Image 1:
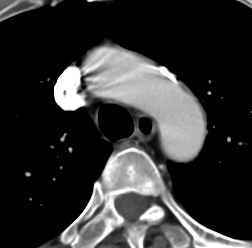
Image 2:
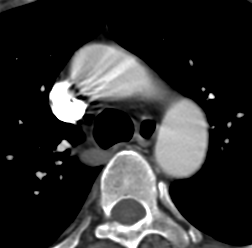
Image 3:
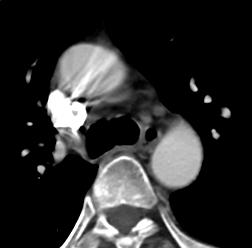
CT angiogram of the aorta, axial stack going downward.
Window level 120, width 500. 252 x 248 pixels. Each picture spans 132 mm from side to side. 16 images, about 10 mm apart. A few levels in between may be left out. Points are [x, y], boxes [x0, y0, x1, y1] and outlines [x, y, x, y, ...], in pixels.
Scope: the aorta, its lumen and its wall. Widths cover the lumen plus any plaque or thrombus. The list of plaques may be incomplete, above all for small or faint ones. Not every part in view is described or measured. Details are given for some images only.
Image 1. Aortic arch outline [101, 48, 113, 48, 136, 57, 146, 58, 162, 66, 186, 86, 202, 107, 205, 119, 203, 139, 191, 156, 185, 159, 170, 157, 163, 148, 157, 120, 142, 108, 100, 96, 84, 87, 80, 79, 83, 63, 92, 52]: no aneurysm, dissection or stenosis, cut lengthwise, about 26 mm wide. Wall calcification: [169, 75].
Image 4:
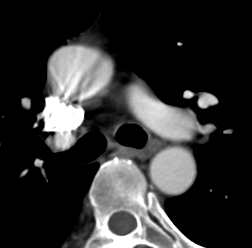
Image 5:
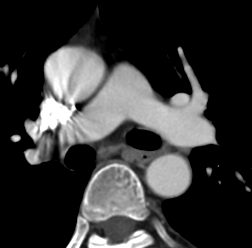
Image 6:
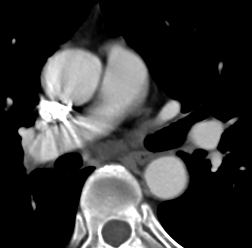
Image 4. Ascending aorta outline [75, 46, 92, 47, 101, 52, 108, 62, 110, 75, 107, 82, 98, 92, 88, 97, 66, 96, 55, 87, 51, 79, 53, 60, 64, 49]: not aneurysmal, dissected or narrowed, about 30 mm across. Descending thoracic aorta outline [168, 149, 181, 150, 193, 163, 191, 180, 182, 189, 176, 191, 165, 191, 158, 188, 152, 179, 154, 159]: single lumen, without aneurysm or stenosis, measuring 23 by 22 mm.
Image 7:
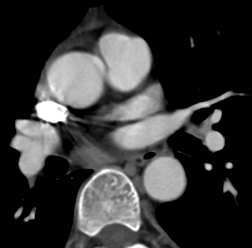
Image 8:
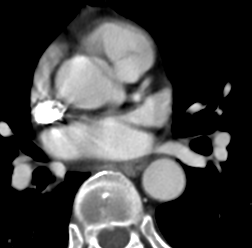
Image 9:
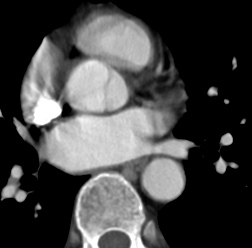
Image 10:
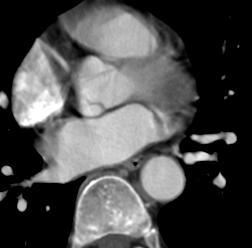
Image 9. Proximal ascending aorta outline [88, 62, 94, 62, 120, 76, 128, 87, 128, 95, 121, 101, 108, 102, 98, 106, 83, 106, 76, 103, 70, 96, 70, 77, 79, 66]: single lumen, without aneurysm or stenosis, short axis about 23 mm (oblique cut). Descending thoracic aorta outline [159, 159, 167, 159, 175, 163, 182, 174, 181, 188, 172, 198, 155, 199, 144, 189, 143, 176, 146, 167]: single lumen, without aneurysm or stenosis, about 21 mm across.
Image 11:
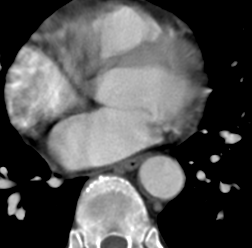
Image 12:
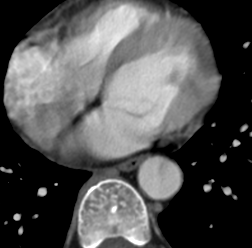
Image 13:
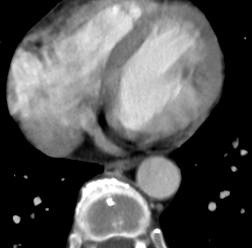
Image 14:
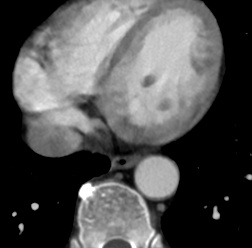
Image 13. Descending thoracic aorta outline [155, 158, 168, 160, 177, 171, 175, 189, 163, 198, 153, 198, 145, 194, 139, 185, 140, 168]: single lumen, without aneurysm or stenosis, 22 x 20 mm.
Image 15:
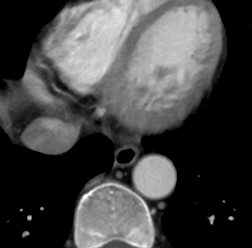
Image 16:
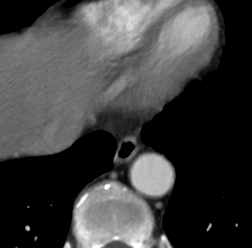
Image 16. Descending thoracic aorta outline [147, 155, 162, 158, 171, 168, 171, 185, 158, 196, 145, 196, 139, 193, 132, 182, 132, 167, 140, 158]: not aneurysmal, dissected or narrowed, about 22 mm across.
IMPRESSION
No aneurysm, dissection or stenosis on these images. Atherosclerosis, with aortic wall calcification.